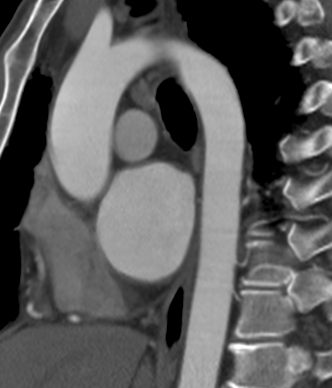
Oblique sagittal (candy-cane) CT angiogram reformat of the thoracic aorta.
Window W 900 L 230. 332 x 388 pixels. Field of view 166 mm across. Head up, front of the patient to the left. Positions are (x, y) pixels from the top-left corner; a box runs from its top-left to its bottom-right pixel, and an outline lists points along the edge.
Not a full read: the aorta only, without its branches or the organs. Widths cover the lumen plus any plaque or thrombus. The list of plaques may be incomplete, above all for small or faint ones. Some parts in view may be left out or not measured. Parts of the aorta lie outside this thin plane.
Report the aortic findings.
[{"segment": "aorta from the ascending part to the diaphragm", "location": "outline (91, 26) (111, 26) (112, 43) (140, 36) (205, 53) (225, 69) (239, 102) (236, 249) (214, 387) (178, 387) (200, 266) (206, 155) (202, 116) (178, 64) (162, 50) (126, 83) (112, 119) (104, 184) (92, 199) (68, 192) (53, 166) (49, 129) (55, 101)", "finding": "no aneurysm, dissection or stenosis", "size": "greatest width here about 32 mm"}]